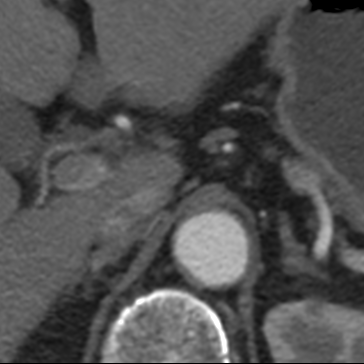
Transverse CT angiogram image through the abdomen.
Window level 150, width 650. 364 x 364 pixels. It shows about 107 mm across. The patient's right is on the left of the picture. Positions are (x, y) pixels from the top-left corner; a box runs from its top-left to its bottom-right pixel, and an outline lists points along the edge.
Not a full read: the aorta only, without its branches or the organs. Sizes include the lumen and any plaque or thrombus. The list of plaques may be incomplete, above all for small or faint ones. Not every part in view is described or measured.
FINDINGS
Abdominal aorta outline (205, 213) (227, 215) (242, 230) (246, 260) (242, 271) (230, 281) (195, 283) (177, 265) (181, 227): no aneurysm, dissection or stenosis, measuring 22 by 20 mm.
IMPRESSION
No aneurysm, dissection or stenosis here.